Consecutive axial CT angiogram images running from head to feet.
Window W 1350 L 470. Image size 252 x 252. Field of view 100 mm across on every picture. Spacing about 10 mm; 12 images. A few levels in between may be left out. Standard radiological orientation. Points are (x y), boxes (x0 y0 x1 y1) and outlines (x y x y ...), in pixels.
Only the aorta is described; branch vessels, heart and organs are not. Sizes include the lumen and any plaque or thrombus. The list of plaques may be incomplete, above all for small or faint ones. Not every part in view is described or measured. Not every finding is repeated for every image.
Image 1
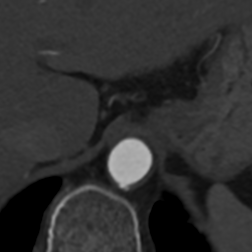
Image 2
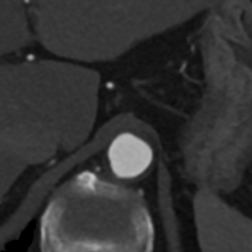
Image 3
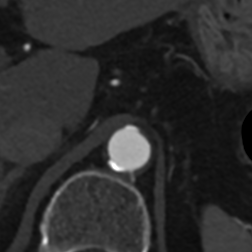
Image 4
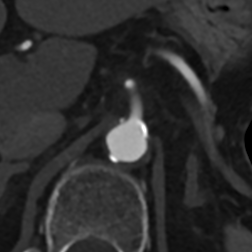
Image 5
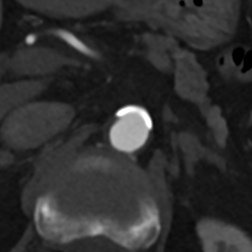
Image 1. Aorta (107 137 152 188): single lumen, without aneurysm or stenosis, measuring 20 by 17 mm.
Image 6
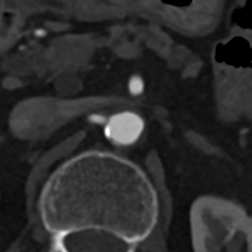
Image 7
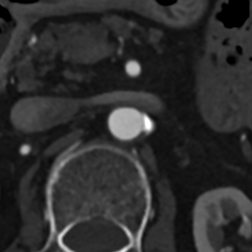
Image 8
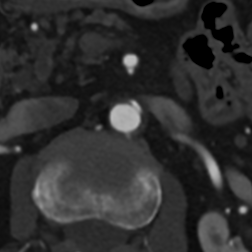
Image 8. Abdominal aorta (109 102 140 133): no aneurysm, dissection or stenosis, diameter about 13 mm.
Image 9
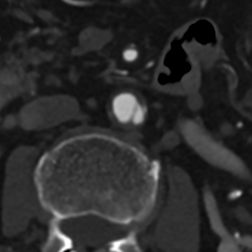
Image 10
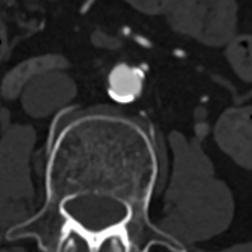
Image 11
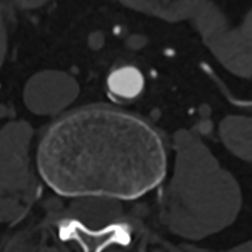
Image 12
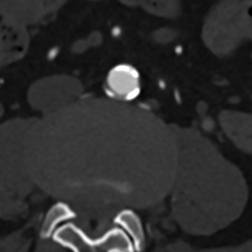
Image 10. Abdominal aorta (107 64 142 102): not aneurysmal, dissected or narrowed, measuring 16 by 14 mm. Patent lumen: (121 80). Wall calcification: (125 99), on the posterior side; (140 73), on the left anterior side.
IMPRESSION
No aneurysm, dissection or stenosis on these images. Atherosclerosis, with aortic wall calcification.